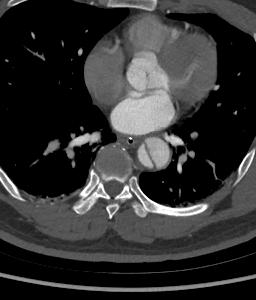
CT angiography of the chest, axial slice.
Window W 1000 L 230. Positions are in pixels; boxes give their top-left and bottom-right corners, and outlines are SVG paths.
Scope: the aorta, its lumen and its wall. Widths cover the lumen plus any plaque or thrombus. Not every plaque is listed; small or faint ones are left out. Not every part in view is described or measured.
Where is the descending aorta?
Outline M151 137L159 138L166 143L169 151L168 160L160 167H149L142 165L138 157L139 147L146 138Z.
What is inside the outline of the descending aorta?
True lumen: outline M143 143L153 165L152 167L145 166L139 160L138 149Z, on the right side. False lumen: outline M151 137L159 138L166 143L169 151L168 160L160 167H157L155 161L152 159L147 143L145 142L146 138Z, on the left anterior side, about 390 HU.
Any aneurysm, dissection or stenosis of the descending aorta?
Dissection.